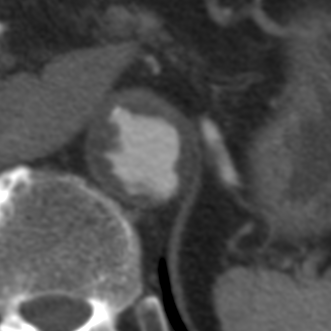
Axial CT angiography image of the aorta.
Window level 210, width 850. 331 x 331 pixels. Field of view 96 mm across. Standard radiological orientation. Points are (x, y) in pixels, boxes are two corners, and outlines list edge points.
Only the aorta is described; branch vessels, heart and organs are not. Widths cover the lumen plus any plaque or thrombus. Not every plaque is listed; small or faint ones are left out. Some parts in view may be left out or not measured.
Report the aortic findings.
Aorta: (86, 98)-(189, 203)
- finding: dilated
- size: diameter about 30 mm
- contrast-filled lumen: (146, 156)
- non-calcified plaque or thrombus: (102, 136), on the right side; (139, 107), on the anterior side; (181, 165), on the left side